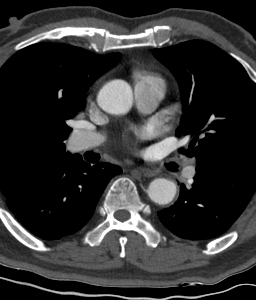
Transverse CT angiogram image through the chest.
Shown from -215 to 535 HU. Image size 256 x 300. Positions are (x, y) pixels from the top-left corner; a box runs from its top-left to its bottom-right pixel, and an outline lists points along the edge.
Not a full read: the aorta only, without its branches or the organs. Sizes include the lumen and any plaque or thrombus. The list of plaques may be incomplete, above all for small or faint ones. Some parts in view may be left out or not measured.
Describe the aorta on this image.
Proximal ascending aorta: (98, 80)-(132, 113)
- finding: no aneurysm, dissection or stenosis
Descending thoracic aorta: (149, 177)-(176, 204)
- finding: single lumen, without aneurysm or stenosis
- non-calcified wall material: (167, 178), on the left anterior side; (175, 196), along the left posterior wall